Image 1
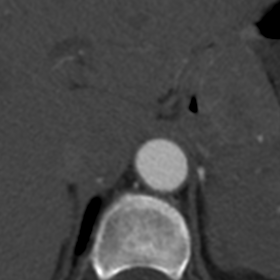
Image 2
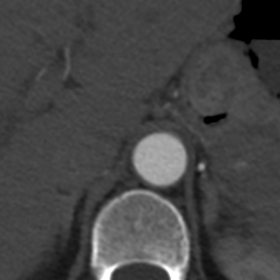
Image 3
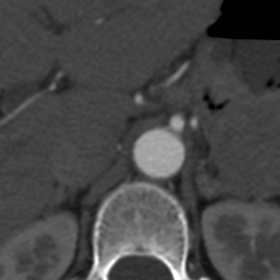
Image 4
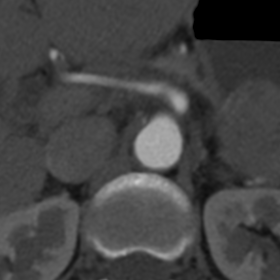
Consecutive axial CT angiogram images running from head to feet.
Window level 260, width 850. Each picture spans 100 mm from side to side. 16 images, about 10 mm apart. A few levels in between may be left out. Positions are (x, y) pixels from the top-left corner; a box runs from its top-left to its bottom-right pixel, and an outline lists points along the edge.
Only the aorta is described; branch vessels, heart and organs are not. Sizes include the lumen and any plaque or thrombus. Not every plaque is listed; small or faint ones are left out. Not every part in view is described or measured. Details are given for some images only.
Image 2. Aorta (133, 133)-(185, 185): single lumen, without aneurysm or stenosis, about 19 mm across.
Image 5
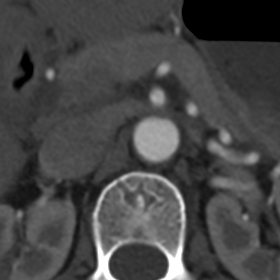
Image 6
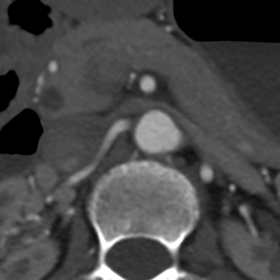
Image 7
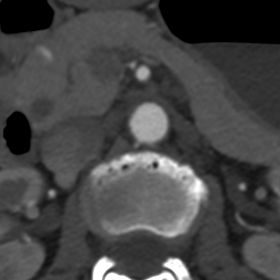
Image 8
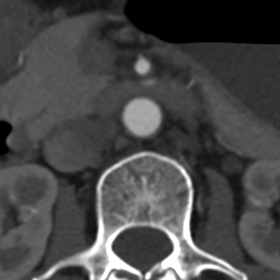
Image 5. Abdominal aorta (135, 118)-(179, 162): no aneurysm, dissection or stenosis, about 17 mm across.
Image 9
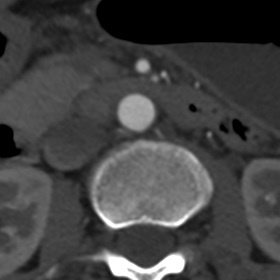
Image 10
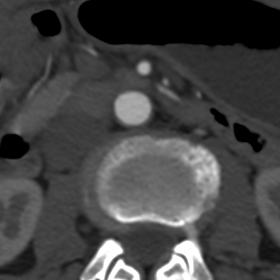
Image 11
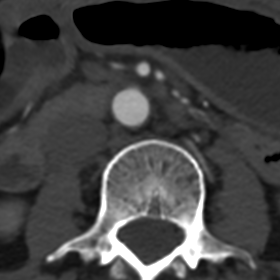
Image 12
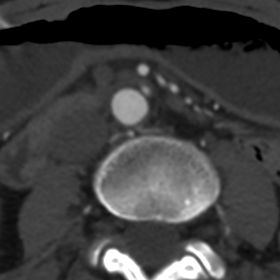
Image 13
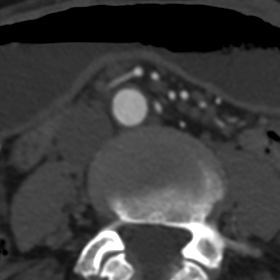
Image 10. Abdominal aorta (115, 92)-(149, 125): not aneurysmal, dissected or narrowed, about 13 mm across.
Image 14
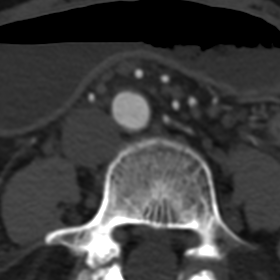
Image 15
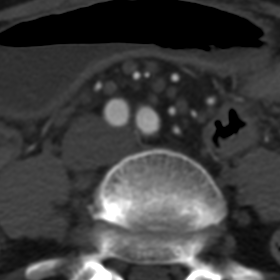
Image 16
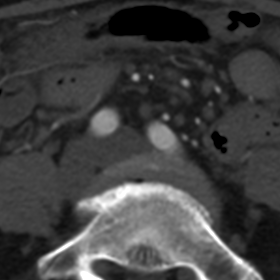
Image 16. Right iliac artery (92, 111)-(116, 132): not aneurysmal, dissected or narrowed, short axis about 8 mm (oblique cut). Left iliac artery (150, 124)-(176, 149): single lumen, without aneurysm or stenosis, short axis about 8 mm (oblique cut).
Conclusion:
No aneurysm, dissection or stenosis on these images.